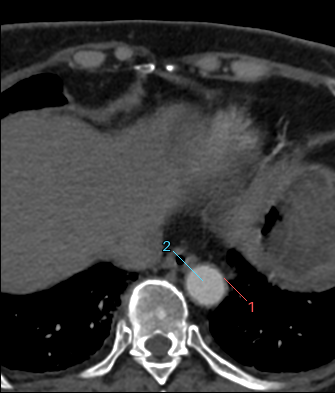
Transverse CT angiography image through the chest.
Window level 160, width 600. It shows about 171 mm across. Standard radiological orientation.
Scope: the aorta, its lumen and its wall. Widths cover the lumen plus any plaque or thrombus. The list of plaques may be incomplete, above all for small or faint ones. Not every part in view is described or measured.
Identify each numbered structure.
1. Non-calcified wall material in the descending thoracic aorta.
2. Lumen of the descending thoracic aorta.
No aneurysm, dissection or stenosis here. Atherosclerosis, with non-calcified plaque or thrombus.